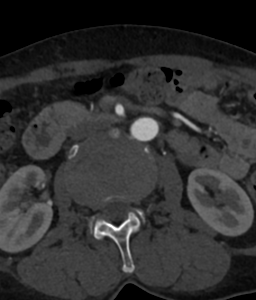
Transverse CT angiography image through the abdomen.
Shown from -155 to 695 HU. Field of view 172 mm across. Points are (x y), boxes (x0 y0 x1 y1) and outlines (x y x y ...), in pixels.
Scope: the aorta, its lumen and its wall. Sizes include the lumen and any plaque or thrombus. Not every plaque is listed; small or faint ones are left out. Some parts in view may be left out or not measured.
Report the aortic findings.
Abdominal aorta outline (143 117 153 119 158 125 157 133 149 140 138 140 131 135 132 124): single lumen, without aneurysm or stenosis, 19 x 16 mm.